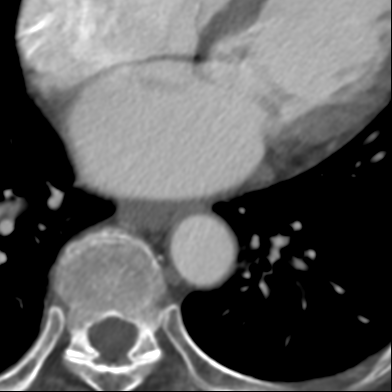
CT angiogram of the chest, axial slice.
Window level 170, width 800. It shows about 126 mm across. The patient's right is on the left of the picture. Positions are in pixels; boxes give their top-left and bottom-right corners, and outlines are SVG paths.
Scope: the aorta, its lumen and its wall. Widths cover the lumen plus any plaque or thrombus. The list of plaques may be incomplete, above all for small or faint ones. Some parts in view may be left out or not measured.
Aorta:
Descending thoracic aorta x1=173 y1=217 x2=228 y2=283: not aneurysmal, dissected or narrowed, measuring 22 by 18 mm. Lumen: near 310 HU.
IMPRESSION
No aneurysm, dissection or stenosis here.